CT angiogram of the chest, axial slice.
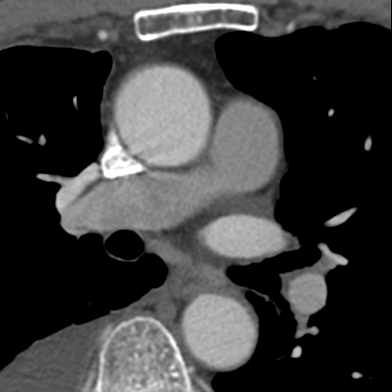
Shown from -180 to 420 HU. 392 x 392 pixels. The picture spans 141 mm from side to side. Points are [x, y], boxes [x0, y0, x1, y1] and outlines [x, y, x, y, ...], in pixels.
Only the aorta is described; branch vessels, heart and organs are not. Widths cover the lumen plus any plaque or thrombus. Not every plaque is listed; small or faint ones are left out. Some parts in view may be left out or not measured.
Findings:
Ascending aorta [115, 66, 211, 165]: borderline calibre; not dissected or narrowed, measuring 37 by 34 mm.
Descending thoracic aorta [182, 291, 255, 368]: no aneurysm, dissection or stenosis, about 27 mm across.
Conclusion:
Borderline calibre of the ascending aorta.